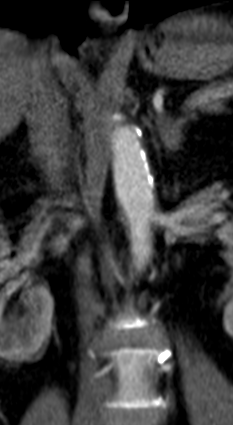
CT angiogram of the abdomen, coronal view.
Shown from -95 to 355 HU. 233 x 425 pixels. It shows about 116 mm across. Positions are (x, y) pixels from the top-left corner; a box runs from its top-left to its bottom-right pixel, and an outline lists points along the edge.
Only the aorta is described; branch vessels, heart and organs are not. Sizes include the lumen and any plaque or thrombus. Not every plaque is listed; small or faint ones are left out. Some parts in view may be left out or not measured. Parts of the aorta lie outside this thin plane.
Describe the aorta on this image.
Abdominal aorta outline (117, 128) (138, 128) (141, 131) (137, 139) (145, 153) (148, 174) (153, 177) (152, 206) (157, 212) (153, 229) (147, 235) (149, 252) (144, 262) (138, 262) (133, 252) (133, 236) (122, 219) (122, 205) (114, 178) (113, 143) (109, 134) (102, 133): single lumen, without aneurysm or stenosis, up to about 18 mm wide on this picture. Non-calcified plaque or thrombus: (108, 132); (128, 227); (151, 226). Wall calcification: (139, 132); (150, 179).